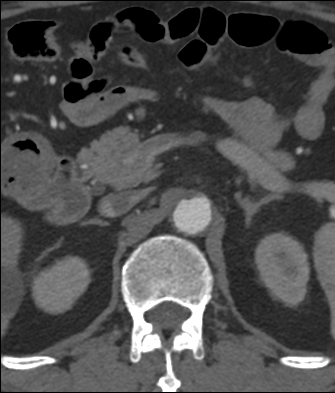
Axial CT angiogram image of the abdomen.
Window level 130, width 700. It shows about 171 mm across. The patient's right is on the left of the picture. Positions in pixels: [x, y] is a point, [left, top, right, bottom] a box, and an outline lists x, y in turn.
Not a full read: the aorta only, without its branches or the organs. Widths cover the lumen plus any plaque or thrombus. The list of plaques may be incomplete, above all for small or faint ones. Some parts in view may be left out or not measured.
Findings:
Abdominal aorta [174, 198, 210, 232]: single lumen, without aneurysm or stenosis, 20 x 17 mm. Patent lumen: near 260 HU.
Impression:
No aneurysm, dissection or stenosis here.